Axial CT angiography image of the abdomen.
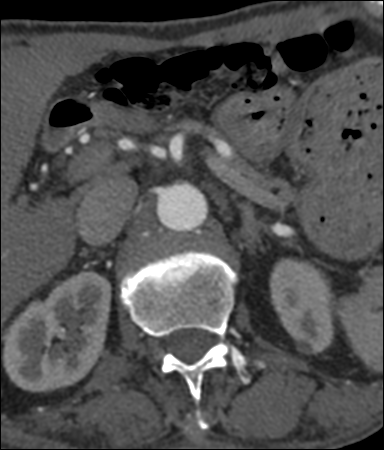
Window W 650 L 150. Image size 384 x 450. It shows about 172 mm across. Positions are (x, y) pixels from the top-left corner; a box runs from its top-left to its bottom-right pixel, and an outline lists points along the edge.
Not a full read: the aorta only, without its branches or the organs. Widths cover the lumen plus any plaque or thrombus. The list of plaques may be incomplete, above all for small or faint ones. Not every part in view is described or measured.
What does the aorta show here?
Abdominal aorta (159, 186)-(204, 228): not aneurysmal, dissected or narrowed, 22 x 19 mm.